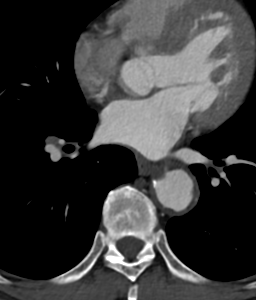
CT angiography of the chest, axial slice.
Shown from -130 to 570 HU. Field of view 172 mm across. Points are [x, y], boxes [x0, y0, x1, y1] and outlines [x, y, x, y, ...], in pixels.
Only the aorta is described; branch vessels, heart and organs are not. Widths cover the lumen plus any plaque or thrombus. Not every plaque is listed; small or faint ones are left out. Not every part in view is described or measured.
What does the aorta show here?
Descending thoracic aorta [151, 161, 198, 213]: mildly dilated, diameter about 34 mm. Contrast-filled lumen: outline [176, 170, 181, 170, 186, 173, 192, 183, 190, 191, 191, 198, 187, 205, 179, 210, 164, 205, 159, 200, 156, 192, 158, 180, 163, 179, 167, 172], near 300 HU. Non-calcified wall material: outline [167, 161, 178, 162, 188, 171, 185, 172, 181, 169, 176, 169, 167, 171, 165, 176, 161, 179, 157, 180, 153, 178, 152, 176, 155, 169, 160, 164], on the anterior side; outline [193, 178, 198, 187, 198, 195, 195, 202, 183, 212, 170, 213, 163, 210, 152, 195, 152, 188, 155, 189, 158, 200, 164, 206, 176, 211, 182, 210, 188, 205, 192, 198, 191, 191], along the posterior wall. Calcified plaque: [155, 183], on the right side.